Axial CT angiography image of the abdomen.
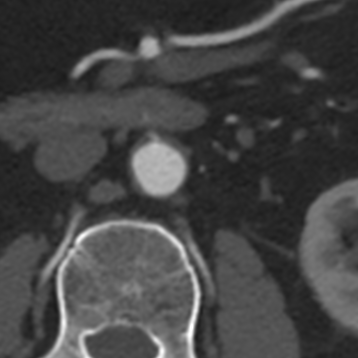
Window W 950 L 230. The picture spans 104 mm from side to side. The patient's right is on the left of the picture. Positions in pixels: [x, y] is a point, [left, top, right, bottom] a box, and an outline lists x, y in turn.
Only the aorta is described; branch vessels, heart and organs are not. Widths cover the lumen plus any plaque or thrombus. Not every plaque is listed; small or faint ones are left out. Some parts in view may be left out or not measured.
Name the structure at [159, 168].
Lumen of the abdominal aorta.
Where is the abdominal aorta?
Outline [162, 137, 178, 137, 188, 145, 190, 166, 171, 192, 153, 194, 136, 175, 131, 147, 138, 140].
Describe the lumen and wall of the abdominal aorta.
Lumen: [159, 168], about 420 HU. Non-calcified plaque or thrombus: [139, 145], on the right anterior side; [179, 146], along the left anterior wall.
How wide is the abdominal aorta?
18 x 17 mm.
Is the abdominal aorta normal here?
Single lumen, without aneurysm or stenosis.